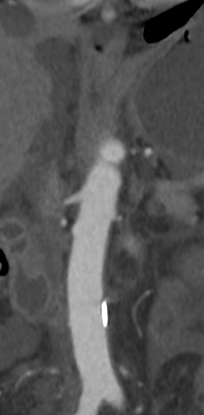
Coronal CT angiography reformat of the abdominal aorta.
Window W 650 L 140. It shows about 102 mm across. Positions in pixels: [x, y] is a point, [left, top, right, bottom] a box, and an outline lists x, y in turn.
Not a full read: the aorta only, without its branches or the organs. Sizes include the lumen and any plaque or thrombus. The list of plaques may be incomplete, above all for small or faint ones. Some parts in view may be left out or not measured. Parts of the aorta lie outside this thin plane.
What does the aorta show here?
Abdominal aorta outline [107, 142, 117, 142, 123, 151, 113, 165, 119, 178, 113, 214, 119, 219, 111, 219, 107, 226, 100, 271, 107, 357, 121, 396, 82, 397, 84, 378, 68, 317, 69, 265, 73, 228, 81, 214, 77, 193, 82, 192]: no aneurysm, dissection or stenosis, up to about 19 mm wide on this picture. Calcified plaque: [104, 309].